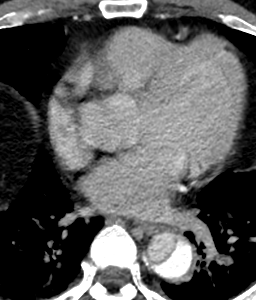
Axial CT angiography image of the chest.
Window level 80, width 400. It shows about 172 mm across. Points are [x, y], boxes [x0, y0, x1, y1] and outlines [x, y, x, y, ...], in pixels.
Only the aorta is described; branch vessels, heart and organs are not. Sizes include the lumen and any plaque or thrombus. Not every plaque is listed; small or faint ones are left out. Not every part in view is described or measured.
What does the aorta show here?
Descending aorta: outline [165, 231, 175, 231, 182, 234, 191, 244, 195, 254, 195, 264, 192, 271, 185, 278, 178, 281, 168, 281, 161, 278, 143, 260, 143, 256, 147, 252, 153, 238]
- finding: dissection
- size: about 33 mm across
- true lumen: outline [163, 233, 165, 236, 167, 233, 174, 236, 173, 241, 176, 243, 175, 252, 172, 256, 170, 252, 166, 252, 162, 259, 158, 261, 152, 260, 149, 258, 149, 246, 153, 244, 156, 235], on the right anterior side, about 170 HU
- false lumen: [178, 265], on the left posterior side, about 300 HU
- non-calcified wall material: [192, 266], along the left posterior wall